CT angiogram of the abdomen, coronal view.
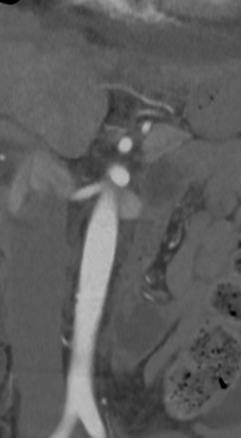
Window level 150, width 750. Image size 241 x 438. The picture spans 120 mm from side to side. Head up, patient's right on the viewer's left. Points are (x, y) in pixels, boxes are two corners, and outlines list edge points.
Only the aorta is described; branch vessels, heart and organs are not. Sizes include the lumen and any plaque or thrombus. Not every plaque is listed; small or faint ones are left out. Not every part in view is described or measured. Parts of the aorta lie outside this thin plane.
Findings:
Abdominal aorta outline (101, 203) (107, 203) (114, 212) (115, 237) (108, 276) (91, 334) (89, 357) (87, 358) (89, 365) (87, 380) (97, 420) (82, 420) (78, 414) (75, 414) (72, 419) (65, 419) (69, 400) (69, 384) (76, 361) (77, 304) (80, 300) (83, 255) (91, 222): normal, up to about 14 mm wide on this picture.
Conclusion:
Normal aorta here.